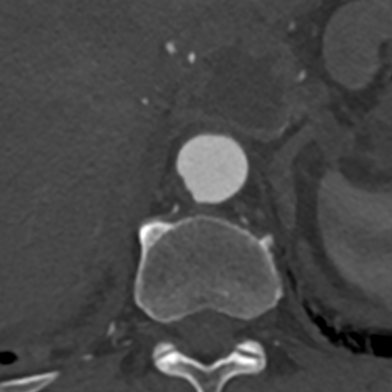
Axial CT angiogram image of the aorta.
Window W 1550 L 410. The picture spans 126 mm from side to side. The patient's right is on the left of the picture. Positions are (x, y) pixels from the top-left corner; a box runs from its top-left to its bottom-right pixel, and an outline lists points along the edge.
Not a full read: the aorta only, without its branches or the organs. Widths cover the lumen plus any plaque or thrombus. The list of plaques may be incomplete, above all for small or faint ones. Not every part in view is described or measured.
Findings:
Aorta (174, 134)-(248, 206): single lumen, without aneurysm or stenosis, diameter about 24 mm.
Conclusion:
No aneurysm, dissection or stenosis here.